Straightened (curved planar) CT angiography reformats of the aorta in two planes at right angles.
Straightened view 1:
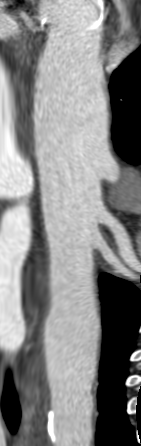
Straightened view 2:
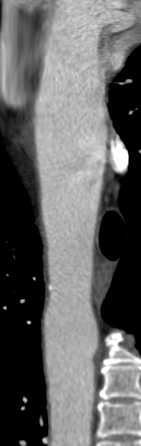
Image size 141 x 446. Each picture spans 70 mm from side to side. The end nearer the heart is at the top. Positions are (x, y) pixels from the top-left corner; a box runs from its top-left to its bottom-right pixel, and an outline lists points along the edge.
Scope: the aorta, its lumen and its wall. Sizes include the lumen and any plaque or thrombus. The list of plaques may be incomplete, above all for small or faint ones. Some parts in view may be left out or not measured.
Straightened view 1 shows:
Aorta from the ascending part to the descending thoracic part: (34, 0)-(110, 445)
- finding: slightly wide in the ascending part (borderline), with no dissection or stenosis
- size: up to about 36 mm wide on this picture
- wall calcification: (50, 426); (97, 23); (99, 2)
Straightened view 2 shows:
Aorta from the ascending part to the descending thoracic part: (35, 0)-(107, 445)
- finding: borderline in width in the ascending part, below aneurysm size; no dissection or stenosis
- size: greatest width here about 35 mm
- non-calcified plaque or thrombus: (95, 363)
Conclusion:
Borderline calibre of the ascending aorta. Atherosclerosis, with calcified and non-calcified wall material.